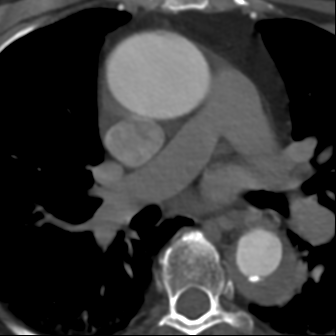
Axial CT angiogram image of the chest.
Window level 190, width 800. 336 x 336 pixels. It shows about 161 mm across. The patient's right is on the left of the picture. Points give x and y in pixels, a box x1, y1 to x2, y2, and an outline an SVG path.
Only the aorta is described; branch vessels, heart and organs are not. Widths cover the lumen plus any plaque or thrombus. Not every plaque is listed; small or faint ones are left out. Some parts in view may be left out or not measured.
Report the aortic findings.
Ascending aorta: outline M146 33L185 39L205 60L209 76L207 90L192 108L182 114L139 115L122 104L110 88L108 67L113 53L127 39Z
- finding: wider than usual
- size: short axis about 40 mm (oblique cut)
Descending aorta: outline M253 220L270 222L293 246L296 254L297 280L293 290L283 299L263 301L251 296L239 286L229 267L235 234L242 225Z
- finding: non-enhancing thickening of the wall that narrows the lumen
- size: short axis about 32 mm (oblique cut)
- lumen: (x=259, y=253), on the right anterior side, 40% of the cross-section
- wall thickening: (x=278, y=284), around most of the circumference
- wall calcification: (x=255, y=278), along the right posterior wall